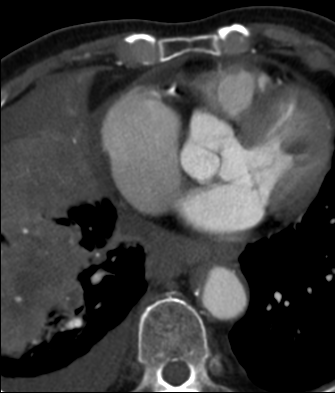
Axial CT angiogram image of the chest.
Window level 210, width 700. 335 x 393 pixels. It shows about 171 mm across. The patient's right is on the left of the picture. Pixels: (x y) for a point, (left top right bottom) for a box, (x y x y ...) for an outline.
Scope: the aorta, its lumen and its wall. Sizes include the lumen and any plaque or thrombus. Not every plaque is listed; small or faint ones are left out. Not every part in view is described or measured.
Aorta:
Descending aorta (193 259 249 319): no aneurysm, dissection or stenosis, about 28 mm wide, cut at a slant. Contrast-filled lumen: (224 295). Non-calcified wall material: (200 299), on the right posterior side; (201 276), on the right anterior side; (243 281), on the left side.
Impression:
No aneurysm, dissection or stenosis here. Atherosclerosis, with non-calcified plaque or thrombus.